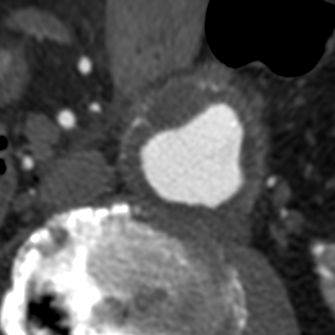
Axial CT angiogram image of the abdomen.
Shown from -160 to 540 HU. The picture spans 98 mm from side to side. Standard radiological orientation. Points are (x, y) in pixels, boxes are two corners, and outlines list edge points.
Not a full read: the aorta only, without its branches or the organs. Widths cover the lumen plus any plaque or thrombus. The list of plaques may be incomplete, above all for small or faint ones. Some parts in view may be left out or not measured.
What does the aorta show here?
Abdominal aorta outline (177, 83) (207, 83) (229, 92) (258, 118) (265, 135) (267, 169) (262, 186) (227, 218) (214, 222) (172, 218) (154, 209) (132, 187) (125, 171) (123, 137) (132, 114) (154, 92): aneurysm, about 42 mm across. Patent lumen: outline (215, 103) (226, 103) (243, 117) (244, 135) (237, 148) (237, 188) (212, 205) (162, 199) (146, 176) (142, 150) (161, 131) (191, 122) (199, 111). Non-calcified plaque or thrombus: (171, 106), nearly circumferential, about 40 HU.